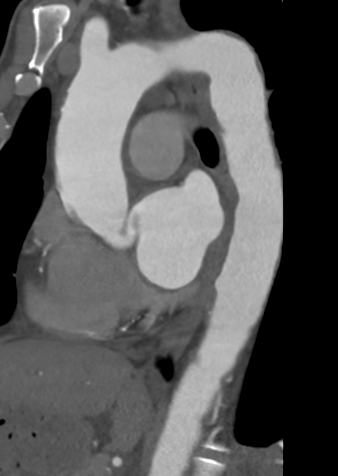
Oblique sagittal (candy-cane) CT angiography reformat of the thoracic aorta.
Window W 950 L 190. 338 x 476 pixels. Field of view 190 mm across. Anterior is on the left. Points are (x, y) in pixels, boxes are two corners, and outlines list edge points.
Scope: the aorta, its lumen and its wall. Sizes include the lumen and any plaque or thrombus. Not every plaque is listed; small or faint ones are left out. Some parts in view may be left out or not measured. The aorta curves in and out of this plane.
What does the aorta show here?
Aorta from the ascending part to the diaphragm (55, 32)-(283, 475): mild dilatation in the arch, greatest width here about 38 mm.